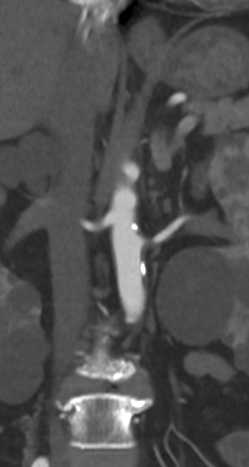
CT angiogram of the abdomen, coronal view.
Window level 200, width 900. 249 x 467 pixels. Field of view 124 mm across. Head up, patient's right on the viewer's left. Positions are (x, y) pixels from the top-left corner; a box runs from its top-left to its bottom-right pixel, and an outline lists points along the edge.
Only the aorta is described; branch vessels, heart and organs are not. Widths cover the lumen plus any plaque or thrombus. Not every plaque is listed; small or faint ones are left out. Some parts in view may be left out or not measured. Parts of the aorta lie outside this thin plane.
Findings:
Abdominal aorta outline (118, 185) (129, 185) (135, 194) (133, 222) (137, 224) (139, 236) (139, 259) (145, 264) (145, 274) (141, 277) (146, 281) (143, 307) (134, 320) (128, 320) (119, 291) (113, 227) (104, 220) (111, 210): no aneurysm, dissection or stenosis, only partly in this plane. Wall calcification: (134, 226); (142, 268).
Summary:
No aneurysm, dissection or stenosis here. Atherosclerosis, with aortic wall calcification.